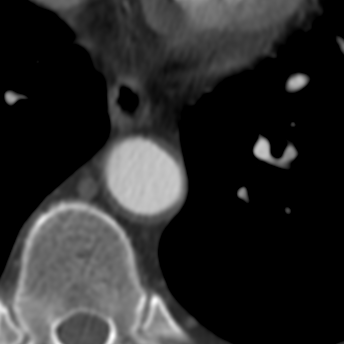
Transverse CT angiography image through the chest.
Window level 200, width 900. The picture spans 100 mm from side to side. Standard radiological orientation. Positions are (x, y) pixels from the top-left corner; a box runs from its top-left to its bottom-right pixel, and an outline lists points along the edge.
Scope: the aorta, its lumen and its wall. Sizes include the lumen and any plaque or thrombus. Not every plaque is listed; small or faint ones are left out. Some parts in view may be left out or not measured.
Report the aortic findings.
Descending thoracic aorta: outline (125, 142) (153, 144) (177, 168) (179, 193) (160, 210) (133, 210) (113, 193) (111, 158)
- finding: no aneurysm, dissection or stenosis
- size: measuring 22 by 19 mm